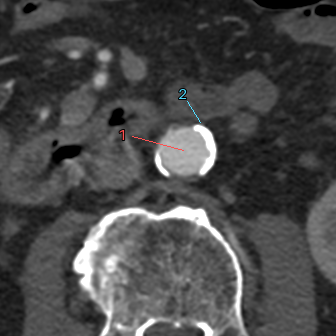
CT angiography of the abdomen, axial slice.
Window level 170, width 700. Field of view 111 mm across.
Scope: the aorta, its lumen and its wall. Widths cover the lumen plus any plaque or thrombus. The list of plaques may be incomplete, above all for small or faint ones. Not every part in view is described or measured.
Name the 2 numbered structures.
1. Lumen of the abdominal aorta.
2. Wall calcification in the abdominal aorta.
No aneurysm, dissection or stenosis here. Atherosclerosis, with aortic wall calcification.